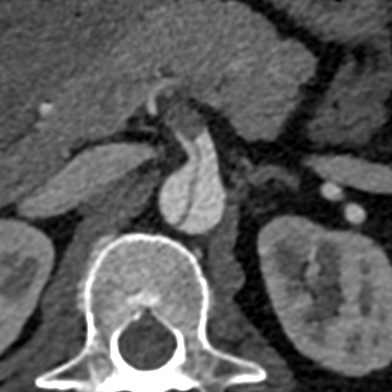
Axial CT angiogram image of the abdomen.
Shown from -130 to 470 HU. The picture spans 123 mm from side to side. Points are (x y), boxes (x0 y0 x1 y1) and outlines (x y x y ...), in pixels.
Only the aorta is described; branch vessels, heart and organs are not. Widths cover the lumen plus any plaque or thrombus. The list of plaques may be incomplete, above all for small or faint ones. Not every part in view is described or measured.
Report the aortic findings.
[{"segment": "abdominal aorta", "location": "(160 169 223 233)", "finding": "dissected, with a true and a false lumen", "size": "measuring 20 by 20 mm", "true lumen": "outline (182 174 193 177 187 189 189 196 185 211 176 222 171 222 162 210 160 194 169 178), along the right wall", "false lumen": "outline (200 169 212 169 217 174 223 207 212 226 199 233 195 230 189 233 182 225 189 211 196 207 192 194 199 181 205 179 197 176), on the left side, near 280 HU"}]